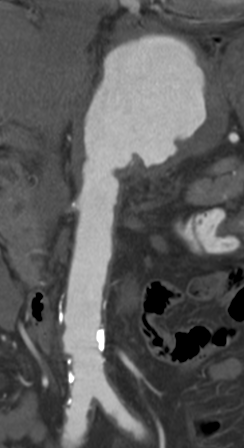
CT angiography of the abdomen, coronal view.
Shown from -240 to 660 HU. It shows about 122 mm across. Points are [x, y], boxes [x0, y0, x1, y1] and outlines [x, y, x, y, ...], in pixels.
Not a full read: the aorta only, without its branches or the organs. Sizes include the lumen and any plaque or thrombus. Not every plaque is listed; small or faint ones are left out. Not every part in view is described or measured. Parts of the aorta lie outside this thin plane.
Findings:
Aorta from the diaphragm to the abdominal part outline [144, 31, 181, 35, 212, 61, 223, 77, 224, 98, 219, 105, 223, 130, 201, 152, 187, 152, 161, 170, 123, 176, 116, 198, 79, 198, 78, 127, 86, 124, 102, 84, 99, 76, 104, 59, 112, 49]: aneurysm, up to about 60 mm wide on this picture. Lumen: [149, 95]. Non-calcified plaque or thrombus: outline [82, 126, 84, 127, 85, 147, 81, 150, 87, 159, 82, 169, 83, 184, 80, 185, 77, 170, 81, 160, 78, 152, 80, 149, 78, 131]; outline [160, 31, 196, 45, 223, 77, 223, 130, 201, 152, 183, 152, 170, 166, 118, 182, 116, 167, 161, 163, 175, 152, 176, 137, 189, 137, 205, 118, 204, 76, 192, 51].
Abdominal aorta outline [79, 199, 116, 199, 111, 255, 100, 295, 104, 304, 99, 313, 102, 369, 116, 396, 71, 396, 72, 365, 67, 362, 72, 355, 65, 350, 66, 327, 58, 324, 58, 315, 69, 289, 81, 216, 74, 204]: no aneurysm, dissection or stenosis, up to about 19 mm wide on this picture. Calcified plaque: [61, 316]; [69, 361]; [71, 379]; [100, 337].
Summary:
Aneurysm of the aorta. Calcified and non-calcified wall material.